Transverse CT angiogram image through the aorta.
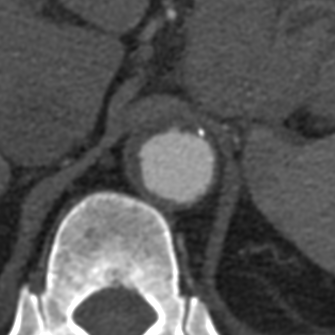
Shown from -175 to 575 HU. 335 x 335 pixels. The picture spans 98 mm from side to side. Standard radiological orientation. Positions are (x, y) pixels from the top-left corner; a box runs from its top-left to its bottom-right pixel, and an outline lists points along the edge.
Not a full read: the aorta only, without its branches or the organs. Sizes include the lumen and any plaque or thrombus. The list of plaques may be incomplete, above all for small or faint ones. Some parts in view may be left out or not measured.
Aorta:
Aorta (126, 124)-(217, 206): non-enhancing thickening of the wall, 27 x 24 mm. Patent lumen: outline (172, 129) (203, 138) (212, 152) (210, 182) (203, 192) (183, 202) (149, 190) (142, 172) (144, 159) (140, 152) (144, 145) (153, 136), 65% of the cross-section. Wall thickening: outline (156, 124) (171, 124) (172, 128) (153, 135) (138, 153) (143, 183) (149, 191) (172, 198) (175, 206) (144, 199) (130, 185) (126, 174) (130, 143), along the right wall, near 40 HU.
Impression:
Non-enhancing wall thickening of the aorta.